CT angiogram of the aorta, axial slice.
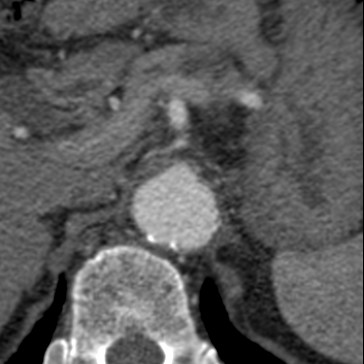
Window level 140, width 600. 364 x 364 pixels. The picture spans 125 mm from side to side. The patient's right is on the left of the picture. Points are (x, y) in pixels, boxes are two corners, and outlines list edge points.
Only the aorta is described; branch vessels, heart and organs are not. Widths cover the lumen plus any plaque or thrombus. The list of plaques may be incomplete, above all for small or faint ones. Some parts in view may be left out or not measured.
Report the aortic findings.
Aorta: outline (176, 164) (185, 164) (211, 192) (221, 219) (221, 229) (217, 233) (201, 245) (188, 249) (172, 249) (166, 243) (152, 243) (134, 217) (136, 190)
- finding: mild dilatation
- size: 30 x 27 mm
- wall calcification: (150, 238), along the right posterior wall; (172, 244), on the posterior side